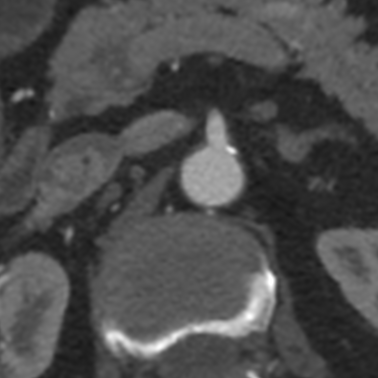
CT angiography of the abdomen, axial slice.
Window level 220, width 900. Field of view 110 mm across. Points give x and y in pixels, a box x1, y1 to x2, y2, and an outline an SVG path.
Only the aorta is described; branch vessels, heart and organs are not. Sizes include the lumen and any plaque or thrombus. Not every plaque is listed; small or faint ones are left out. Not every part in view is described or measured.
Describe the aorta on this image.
Abdominal aorta x1=181 y1=140 x2=242 y2=204: not aneurysmal, dissected or narrowed, measuring 19 by 17 mm.